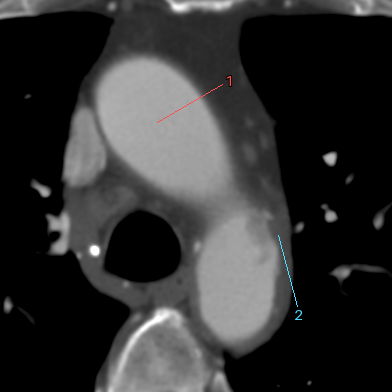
CT angiogram of the upper chest, axial slice.
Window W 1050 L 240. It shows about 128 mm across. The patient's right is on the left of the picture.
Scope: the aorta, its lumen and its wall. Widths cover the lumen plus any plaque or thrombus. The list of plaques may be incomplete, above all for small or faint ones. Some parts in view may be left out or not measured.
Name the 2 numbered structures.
1. Contrast-filled lumen of the aortic arch.
2. Non-calcified wall material in the aortic arch.
No aneurysm, dissection or stenosis here. Atherosclerosis, with non-calcified plaque or thrombus.